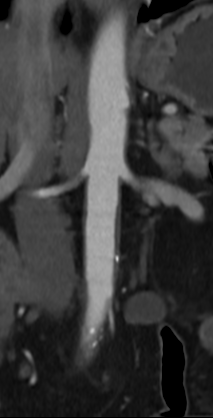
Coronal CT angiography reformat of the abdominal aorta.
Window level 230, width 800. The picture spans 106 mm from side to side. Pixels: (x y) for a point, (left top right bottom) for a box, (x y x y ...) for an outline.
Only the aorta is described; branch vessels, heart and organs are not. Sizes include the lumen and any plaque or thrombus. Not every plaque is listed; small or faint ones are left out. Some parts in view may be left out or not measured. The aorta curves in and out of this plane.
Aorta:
Aorta from the descending thoracic part to the abdominal part outline (113 20 119 20 122 29 128 98 123 163 117 179 118 269 100 326 103 339 92 358 80 358 84 354 80 329 87 282 83 214 92 130 89 77 98 40): not aneurysmal, dissected or narrowed, greatest width here about 19 mm. Non-calcified plaque or thrombus: outline (84 311 87 312 88 339 96 332 98 326 102 328 98 341 91 347 93 350 91 358 83 358 84 352 80 348 83 339 80 329); (115 267); outline (117 207 120 209 118 217 120 237 115 246 114 227).
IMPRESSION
No aneurysm, dissection or stenosis here. Atherosclerosis, with non-calcified plaque or thrombus.